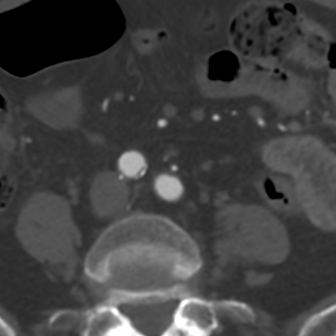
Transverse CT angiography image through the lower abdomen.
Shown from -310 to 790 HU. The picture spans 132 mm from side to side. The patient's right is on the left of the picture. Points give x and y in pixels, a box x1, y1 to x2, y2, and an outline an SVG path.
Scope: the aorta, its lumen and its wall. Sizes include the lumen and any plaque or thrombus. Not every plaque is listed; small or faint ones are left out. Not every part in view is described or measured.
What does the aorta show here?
[{"segment": "right iliac artery", "location": "x1=123 y1=151 x2=146 y2=178", "finding": "not aneurysmal, dissected or narrowed", "size": "about 9 mm wide, cut at a slant", "patent lumen": "about 460 HU"},
{"segment": "left iliac artery", "location": "(x=163, y=184)", "finding": "no dissection or stenosis seen"}]